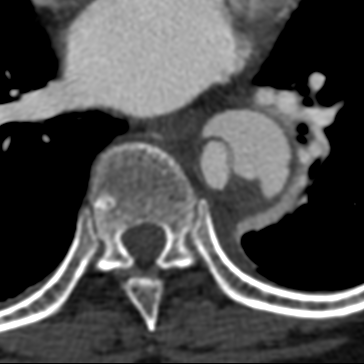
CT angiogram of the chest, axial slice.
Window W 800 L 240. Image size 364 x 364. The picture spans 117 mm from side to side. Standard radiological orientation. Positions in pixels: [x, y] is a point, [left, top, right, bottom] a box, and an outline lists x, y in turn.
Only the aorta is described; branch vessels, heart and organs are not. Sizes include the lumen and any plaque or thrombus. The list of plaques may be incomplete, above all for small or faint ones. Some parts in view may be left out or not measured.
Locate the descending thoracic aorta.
[197, 113, 292, 206].
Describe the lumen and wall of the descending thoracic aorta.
True lumen: outline [210, 142, 215, 142, 223, 151, 225, 183, 222, 187, 211, 187, 201, 168, 203, 151], on the right side. False lumen: outline [222, 113, 262, 113, 281, 130, 290, 149, 288, 174, 272, 196, 266, 196, 258, 177, 247, 179, 235, 173, 230, 167, 232, 161, 224, 159, 224, 151, 230, 149, 228, 143, 220, 135, 210, 135, 205, 130, 205, 126], along the left anterior wall, near 330 HU. Non-calcified plaque or thrombus: outline [236, 181, 254, 188, 264, 202, 260, 206, 220, 204, 217, 198], on the posterior side, about 30 HU.
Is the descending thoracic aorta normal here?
Dissection, with two lumens.
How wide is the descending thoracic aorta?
Diameter about 30 mm.